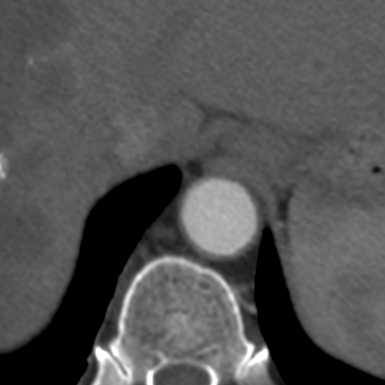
Transverse CT angiogram image through the aorta.
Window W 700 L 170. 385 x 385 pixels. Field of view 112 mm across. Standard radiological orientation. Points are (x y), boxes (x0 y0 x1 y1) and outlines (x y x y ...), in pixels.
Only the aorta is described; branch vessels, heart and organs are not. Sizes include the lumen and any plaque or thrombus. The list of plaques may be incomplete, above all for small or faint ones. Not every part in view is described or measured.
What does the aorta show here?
Aorta (183 179 255 254): not aneurysmal, dissected or narrowed, about 22 mm across.